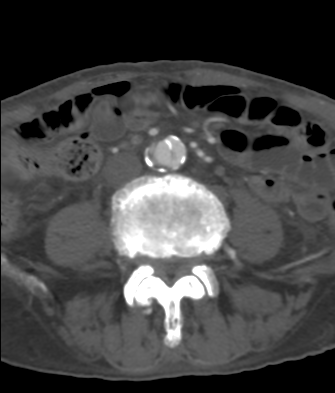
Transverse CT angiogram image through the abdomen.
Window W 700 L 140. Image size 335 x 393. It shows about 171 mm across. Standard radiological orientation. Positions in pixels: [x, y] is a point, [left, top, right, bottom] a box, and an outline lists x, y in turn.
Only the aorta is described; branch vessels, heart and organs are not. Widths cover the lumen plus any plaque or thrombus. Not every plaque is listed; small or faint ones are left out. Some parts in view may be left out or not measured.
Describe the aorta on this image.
Abdominal aorta: [141, 131, 186, 172]
- finding: non-enhancing thickening of the wall that narrows the lumen
- size: about 22 mm across
- contrast-filled lumen: [163, 155], taking 35% of the vessel's area, near 270 HU
- wall thickening: outline [158, 132, 162, 132, 172, 143, 172, 147, 169, 148, 163, 139, 160, 140, 153, 151, 157, 162, 172, 169, 168, 172, 160, 167, 154, 170, 152, 168, 153, 161, 148, 156, 152, 150, 147, 147, 147, 141], on the right side, near 60 HU
- wall calcification: [148, 162], along the right wall; [162, 170], on the posterior side; [174, 138], along the anterior wall; [182, 160], on the left side